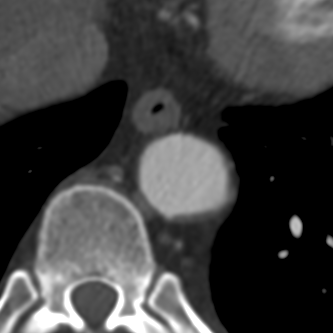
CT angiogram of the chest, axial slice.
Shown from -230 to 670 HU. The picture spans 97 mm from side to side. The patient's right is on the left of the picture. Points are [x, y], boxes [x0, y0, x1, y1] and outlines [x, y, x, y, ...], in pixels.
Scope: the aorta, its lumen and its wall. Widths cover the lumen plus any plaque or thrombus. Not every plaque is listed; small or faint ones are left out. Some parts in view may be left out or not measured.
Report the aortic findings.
Descending thoracic aorta: [139, 134, 226, 214]
- finding: unremarkable
- size: 26 x 24 mm